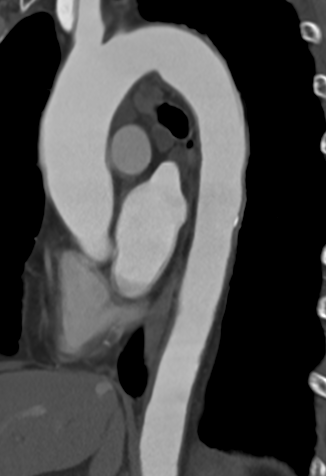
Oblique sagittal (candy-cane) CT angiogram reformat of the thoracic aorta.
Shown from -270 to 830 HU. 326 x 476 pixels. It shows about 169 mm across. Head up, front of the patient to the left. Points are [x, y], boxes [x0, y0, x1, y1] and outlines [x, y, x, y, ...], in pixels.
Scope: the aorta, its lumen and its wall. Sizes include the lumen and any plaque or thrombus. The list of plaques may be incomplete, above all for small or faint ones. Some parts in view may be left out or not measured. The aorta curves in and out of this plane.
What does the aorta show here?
Aorta from the ascending part to the diaphragm outline [152, 26, 186, 32, 219, 59, 235, 86, 244, 140, 240, 216, 186, 399, 175, 475, 143, 475, 140, 443, 196, 232, 203, 160, 198, 116, 158, 70, 132, 82, 106, 133, 110, 208, 57, 208, 41, 146, 48, 104, 76, 42, 102, 32, 100, 42, 107, 44, 121, 33]: single lumen, without aneurysm or stenosis, greatest width here about 34 mm. Calcified plaque: [235, 221].